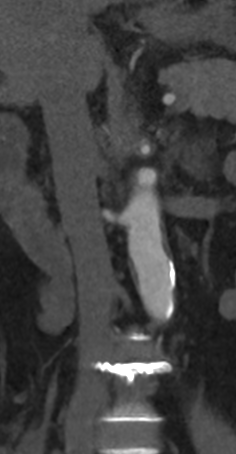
CT angiography of the abdomen, coronal view.
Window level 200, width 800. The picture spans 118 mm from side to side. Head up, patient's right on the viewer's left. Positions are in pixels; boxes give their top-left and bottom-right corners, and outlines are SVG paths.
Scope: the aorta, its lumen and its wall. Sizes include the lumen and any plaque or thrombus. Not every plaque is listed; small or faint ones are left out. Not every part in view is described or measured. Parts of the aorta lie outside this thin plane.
Aorta:
Abdominal aorta outline M139 167L151 169L155 174L149 188L155 197L160 236L167 239L173 255L170 259L174 269L171 293L174 308L169 318L156 317L148 308L128 267L132 257L130 225L121 220L143 187L137 183V178H132L139 176Z: single lumen, without aneurysm or stenosis, up to about 20 mm wide on this picture. Non-calcified plaque or thrombus: outline M130 259L134 262L138 272V284L133 279L132 270L128 267Z; outline M162 237H165L169 243L167 246L173 255L171 257L166 256L161 242Z. Calcified plaque: (x=172, y=273).
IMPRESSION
No aneurysm, dissection or stenosis here. Atherosclerosis, with calcified and non-calcified wall material.